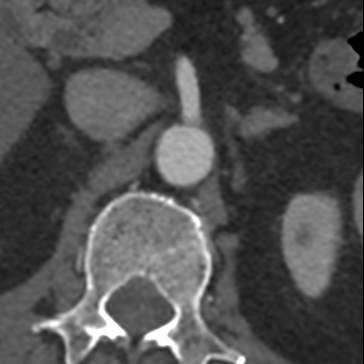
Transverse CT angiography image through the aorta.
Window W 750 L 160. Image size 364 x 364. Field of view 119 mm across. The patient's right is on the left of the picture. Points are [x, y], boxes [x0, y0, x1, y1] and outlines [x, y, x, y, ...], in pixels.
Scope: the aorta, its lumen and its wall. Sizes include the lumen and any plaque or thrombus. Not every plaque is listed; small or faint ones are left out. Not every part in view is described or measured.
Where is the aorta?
[160, 127, 212, 183].
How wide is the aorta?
19 x 17 mm.
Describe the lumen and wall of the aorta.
Lumen: near 280 HU.
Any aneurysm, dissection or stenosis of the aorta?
Not aneurysmal, dissected or narrowed.